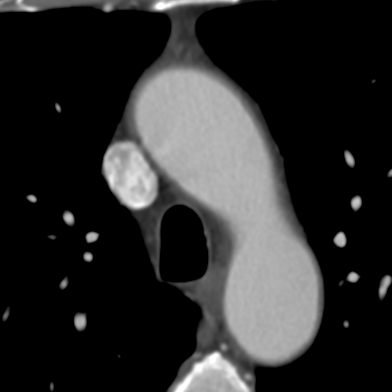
Transverse CT angiogram image through the upper chest.
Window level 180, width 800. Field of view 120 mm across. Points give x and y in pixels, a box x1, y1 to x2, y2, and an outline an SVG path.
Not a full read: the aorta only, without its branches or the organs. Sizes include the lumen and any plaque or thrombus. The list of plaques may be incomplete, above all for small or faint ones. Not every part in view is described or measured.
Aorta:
Aortic arch outline M174 70L210 79L239 103L268 161L274 210L287 237L311 265L316 289L311 331L287 355L250 353L232 331L227 287L238 252L236 226L224 211L186 189L157 160L140 132L142 93L156 77Z: no aneurysm, dissection or stenosis, cut lengthwise, about 30 mm wide.
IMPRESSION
No aneurysm, dissection or stenosis here.